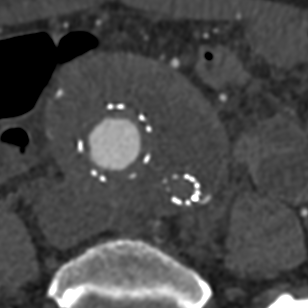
Axial CT angiogram image of the abdomen.
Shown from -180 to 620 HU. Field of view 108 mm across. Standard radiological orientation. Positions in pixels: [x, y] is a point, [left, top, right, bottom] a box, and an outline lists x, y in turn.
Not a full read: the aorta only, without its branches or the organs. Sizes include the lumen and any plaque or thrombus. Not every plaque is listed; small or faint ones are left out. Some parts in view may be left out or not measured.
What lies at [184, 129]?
Non-calcified wall material in the abdominal aorta.
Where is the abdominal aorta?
[43, 50, 229, 214].
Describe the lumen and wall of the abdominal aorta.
Lumen: [115, 143], on the right posterior side, about 350 HU. Non-calcified wall material: [184, 129], around most of the circumference, near 40 HU. A stent is in place; its struts show as bright spots around the lumen.
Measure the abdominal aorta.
Short axis about 53 mm (oblique cut).
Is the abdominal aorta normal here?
Aneurysmal.